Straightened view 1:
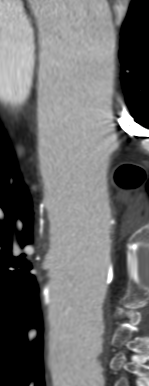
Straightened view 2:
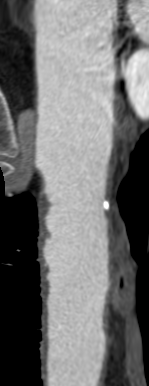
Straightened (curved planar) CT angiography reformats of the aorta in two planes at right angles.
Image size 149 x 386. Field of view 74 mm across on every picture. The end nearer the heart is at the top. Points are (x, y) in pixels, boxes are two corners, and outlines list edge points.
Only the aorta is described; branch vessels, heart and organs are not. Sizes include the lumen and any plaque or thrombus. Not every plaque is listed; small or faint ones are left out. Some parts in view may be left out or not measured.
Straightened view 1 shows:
Aorta from the ascending part to the descending thoracic part (29, 0)-(117, 385): mildly dilated in the arch and in the descending part, up to about 38 mm wide on this picture. Non-calcified wall material: outline (44, 209) (47, 210) (50, 222) (50, 243) (42, 266) (47, 269) (50, 278) (42, 284) (36, 263) (40, 259) (38, 242) (43, 236) (46, 223) (43, 218); (47, 326); outline (105, 296) (108, 298) (106, 303) (109, 306) (107, 314) (109, 315) (108, 331) (110, 333) (107, 337) (109, 342) (106, 349) (108, 351) (104, 355) (104, 366) (102, 367) (96, 358) (102, 351) (101, 335) (104, 326) (101, 308). Calcified plaque: (42, 205); (46, 291); (110, 276).
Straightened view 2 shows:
Aorta from the ascending part to the descending thoracic part (35, 0)-(117, 385): wider than usual in the arch and in the descending part, greatest width here about 38 mm. Non-calcified wall material: (44, 205); (45, 289). Calcified plaque: (106, 205).
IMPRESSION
Mild dilatation of the aortic arch and descending thoracic aorta. Atherosclerosis, with calcified plaque and non-calcified plaque or thrombus.